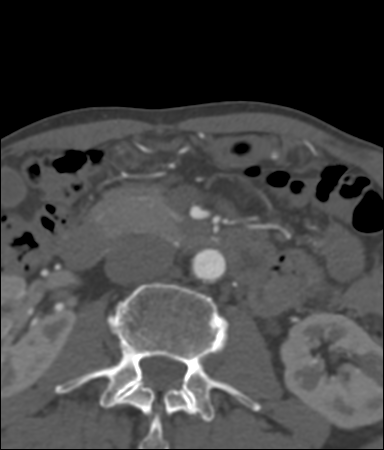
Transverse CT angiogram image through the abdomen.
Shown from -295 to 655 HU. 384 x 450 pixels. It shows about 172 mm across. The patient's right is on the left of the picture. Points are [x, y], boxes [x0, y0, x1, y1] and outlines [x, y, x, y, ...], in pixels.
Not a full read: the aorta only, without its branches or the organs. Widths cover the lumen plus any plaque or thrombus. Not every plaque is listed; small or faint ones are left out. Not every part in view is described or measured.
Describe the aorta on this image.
Abdominal aorta: outline [204, 251, 217, 251, 221, 255, 224, 269, 218, 276, 204, 278, 195, 272, 195, 258]
- finding: not aneurysmal, dissected or narrowed
- size: diameter about 13 mm